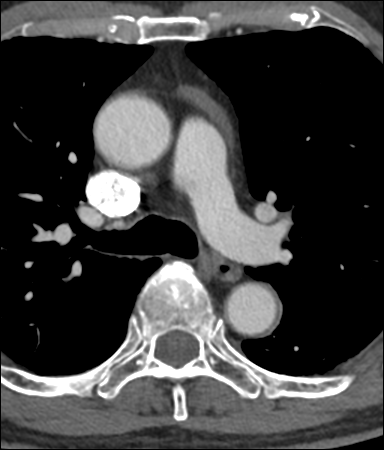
Transverse CT angiography image through the chest.
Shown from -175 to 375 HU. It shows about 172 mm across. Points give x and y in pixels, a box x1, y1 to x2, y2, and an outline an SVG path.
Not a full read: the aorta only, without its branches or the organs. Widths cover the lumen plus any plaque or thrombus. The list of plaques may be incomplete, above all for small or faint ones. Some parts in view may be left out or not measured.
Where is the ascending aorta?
x1=96 y1=98 x2=168 y2=165.
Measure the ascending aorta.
Diameter about 31 mm.
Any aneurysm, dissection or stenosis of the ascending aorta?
No aneurysm, dissection or stenosis.
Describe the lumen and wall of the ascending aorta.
Lumen: near 230 HU.
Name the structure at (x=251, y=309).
Lumen of the descending thoracic aorta.
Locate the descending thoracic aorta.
x1=227 y1=282 x2=281 y2=336.
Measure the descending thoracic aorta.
24 x 24 mm.
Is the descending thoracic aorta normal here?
Not aneurysmal, dissected or narrowed.
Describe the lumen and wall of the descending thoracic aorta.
Lumen: (x=251, y=309), about 220 HU. Non-calcified plaque or thrombus: (x=278, y=309), on the left side, near 70 HU.